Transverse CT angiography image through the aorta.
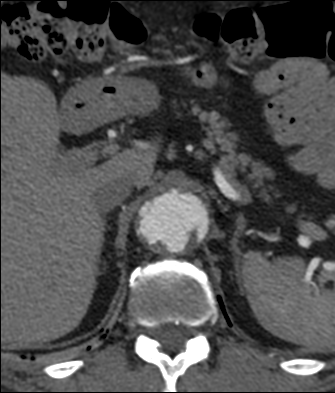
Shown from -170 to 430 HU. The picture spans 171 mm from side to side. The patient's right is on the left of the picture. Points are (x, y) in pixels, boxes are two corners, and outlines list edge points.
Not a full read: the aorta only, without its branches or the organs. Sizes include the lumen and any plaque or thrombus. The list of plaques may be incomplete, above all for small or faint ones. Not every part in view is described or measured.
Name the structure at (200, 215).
False lumen of the aorta.
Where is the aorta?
(140, 189)-(207, 251).
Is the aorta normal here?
Dissection, with two lumens.
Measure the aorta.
Measuring 35 by 30 mm.
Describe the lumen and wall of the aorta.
True lumen: outline (169, 191) (178, 191) (182, 198) (185, 194) (193, 196) (192, 204) (184, 206) (190, 208) (193, 228) (186, 232) (188, 240) (180, 251) (170, 251) (160, 235) (155, 241) (149, 241) (140, 231) (143, 219) (140, 210) (147, 202) (152, 203) (153, 199). False lumen: (200, 215), along the left wall, about 240 HU.